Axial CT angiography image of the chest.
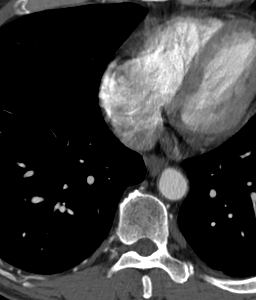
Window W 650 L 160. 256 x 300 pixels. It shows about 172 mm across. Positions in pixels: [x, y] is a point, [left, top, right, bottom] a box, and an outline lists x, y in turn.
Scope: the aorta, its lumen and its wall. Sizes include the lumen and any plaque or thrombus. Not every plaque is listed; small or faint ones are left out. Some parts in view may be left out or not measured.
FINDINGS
Descending thoracic aorta [159, 169, 186, 199]: no aneurysm, dissection or stenosis, measuring 21 by 18 mm.
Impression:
No aneurysm, dissection or stenosis here.